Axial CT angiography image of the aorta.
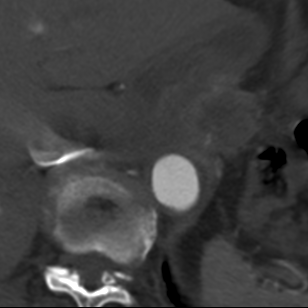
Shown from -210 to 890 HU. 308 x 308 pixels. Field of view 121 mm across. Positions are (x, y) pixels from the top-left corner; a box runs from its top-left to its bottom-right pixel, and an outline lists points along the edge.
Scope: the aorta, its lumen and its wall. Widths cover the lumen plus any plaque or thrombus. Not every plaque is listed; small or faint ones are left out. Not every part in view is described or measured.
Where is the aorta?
Outline (166, 156) (184, 158) (193, 167) (198, 184) (196, 198) (175, 217) (162, 217) (155, 212) (146, 186) (148, 165).
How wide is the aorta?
25 x 21 mm.
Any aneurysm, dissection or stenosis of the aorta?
Single lumen, without aneurysm or stenosis.
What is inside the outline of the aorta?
Contrast-filled lumen: (175, 181), about 510 HU. Non-calcified wall material: outline (151, 162) (155, 164) (152, 169) (152, 188) (149, 189) (146, 186) (146, 174), on the right anterior side; outline (151, 196) (157, 197) (167, 206) (179, 209) (179, 213) (175, 217) (158, 215) (151, 204), on the posterior side.